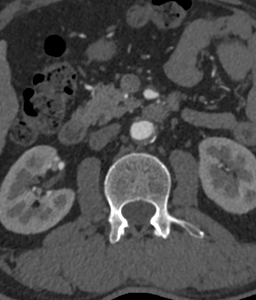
Transverse CT angiography image through the abdomen.
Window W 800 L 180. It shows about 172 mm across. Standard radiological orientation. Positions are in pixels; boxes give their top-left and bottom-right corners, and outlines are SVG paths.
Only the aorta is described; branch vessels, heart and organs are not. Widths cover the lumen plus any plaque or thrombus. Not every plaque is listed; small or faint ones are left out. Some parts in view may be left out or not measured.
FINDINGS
Abdominal aorta x1=131 y1=121 x2=157 y2=144: single lumen, without aneurysm or stenosis, about 17 mm across. Contrast-filled lumen: (x=141, y=130), about 360 HU. Non-calcified plaque or thrombus: outline M150 135L152 137L143 144L137 143L134 140H141Z, along the posterior wall, about 60 HU.
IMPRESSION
No aneurysm, dissection or stenosis here. Atherosclerosis, with non-calcified plaque or thrombus.